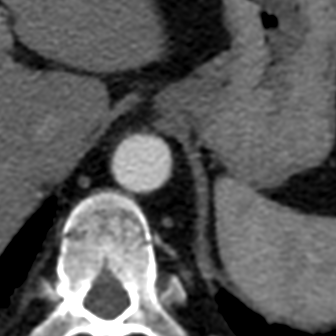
Axial CT angiography image of the chest.
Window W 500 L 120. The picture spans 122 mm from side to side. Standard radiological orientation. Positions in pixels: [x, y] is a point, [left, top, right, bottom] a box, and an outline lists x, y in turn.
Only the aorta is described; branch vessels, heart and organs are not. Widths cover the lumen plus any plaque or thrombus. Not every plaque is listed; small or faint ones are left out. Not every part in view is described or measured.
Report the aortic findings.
[{"segment": "descending thoracic aorta", "location": "[114, 137, 168, 189]", "finding": "unremarkable", "size": "21 x 19 mm", "lumen": "near 230 HU"}]